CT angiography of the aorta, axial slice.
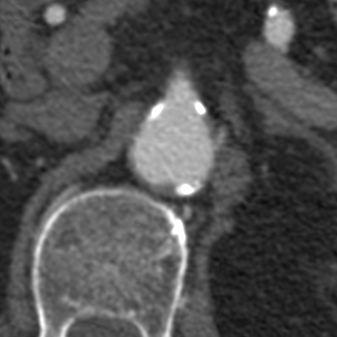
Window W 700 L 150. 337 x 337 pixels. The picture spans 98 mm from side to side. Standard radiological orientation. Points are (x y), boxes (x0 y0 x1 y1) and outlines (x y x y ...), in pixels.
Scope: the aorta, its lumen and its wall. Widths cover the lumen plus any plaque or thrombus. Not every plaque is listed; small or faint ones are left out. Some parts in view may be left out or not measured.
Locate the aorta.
(132 97 211 195).
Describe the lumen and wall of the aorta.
Lumen: outline (180 102 190 104 197 121 207 128 211 165 195 179 183 177 162 184 148 181 136 169 134 155 139 147 135 138 143 125 160 125). Wall calcification: (156 110), on the anterior side; (187 189), on the posterior side; (200 108), on the left anterior side.
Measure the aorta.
Measuring 28 by 23 mm.
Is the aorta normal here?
Mildly dilated; no dissection or stenosis.